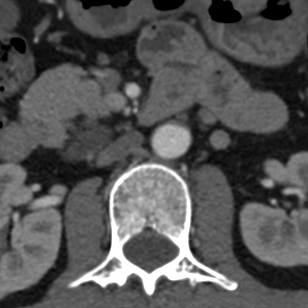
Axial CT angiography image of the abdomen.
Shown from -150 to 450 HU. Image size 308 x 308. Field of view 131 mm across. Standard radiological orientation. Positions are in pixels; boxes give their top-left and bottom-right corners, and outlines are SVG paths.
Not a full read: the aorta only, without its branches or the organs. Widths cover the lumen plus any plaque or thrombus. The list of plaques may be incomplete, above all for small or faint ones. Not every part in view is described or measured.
Aorta:
Abdominal aorta x1=152 y1=124 x2=189 y2=158: unremarkable, about 16 mm across. Patent lumen: about 250 HU.
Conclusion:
Normal aorta here.